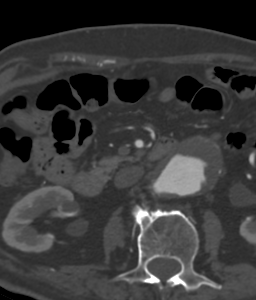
Transverse CT angiogram image through the abdomen.
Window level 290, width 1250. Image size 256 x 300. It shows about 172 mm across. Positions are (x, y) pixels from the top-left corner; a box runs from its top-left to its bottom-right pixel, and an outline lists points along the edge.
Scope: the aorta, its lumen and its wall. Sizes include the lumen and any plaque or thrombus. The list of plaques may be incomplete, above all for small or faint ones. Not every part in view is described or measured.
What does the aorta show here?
Abdominal aorta outline (189, 138) (206, 139) (218, 149) (222, 162) (222, 169) (218, 177) (198, 195) (182, 195) (176, 198) (165, 198) (154, 193) (152, 191) (152, 183) (160, 164) (171, 156) (174, 149) (182, 141): aneurysm, short axis about 35 mm (oblique cut). Contrast-filled lumen: outline (176, 155) (198, 159) (204, 164) (202, 167) (204, 179) (200, 182) (199, 189) (186, 194) (169, 191) (159, 192) (156, 190) (154, 184) (172, 158), on the right posterior side. Non-calcified plaque or thrombus: outline (166, 159) (170, 160) (156, 180) (156, 172) (160, 164), on the right side; outline (161, 192) (175, 193) (179, 196) (176, 198) (165, 198) (160, 195), on the right posterior side; outline (189, 138) (203, 138) (210, 141) (218, 149) (222, 162) (218, 177) (198, 195) (191, 194) (200, 189) (200, 184) (205, 179) (203, 173) (205, 163) (194, 157) (179, 154) (172, 156) (174, 149) (182, 141), on the left anterior side.